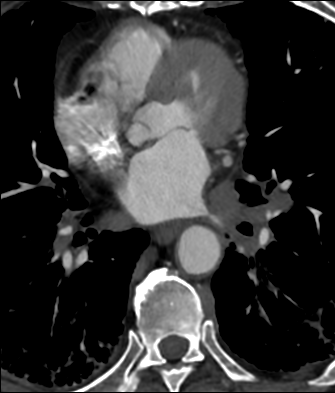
Transverse CT angiography image through the chest.
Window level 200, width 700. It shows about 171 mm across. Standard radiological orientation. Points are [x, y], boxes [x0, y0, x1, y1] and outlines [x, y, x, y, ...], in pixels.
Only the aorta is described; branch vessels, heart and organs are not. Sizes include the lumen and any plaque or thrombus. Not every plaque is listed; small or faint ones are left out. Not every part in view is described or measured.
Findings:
Descending thoracic aorta outline [192, 227, 201, 227, 209, 231, 215, 237, 219, 249, 218, 265, 209, 274, 200, 277, 183, 271, 178, 265, 176, 257, 179, 239]: no aneurysm, dissection or stenosis, diameter about 24 mm. Lumen: near 290 HU.
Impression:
No aneurysm, dissection or stenosis here.